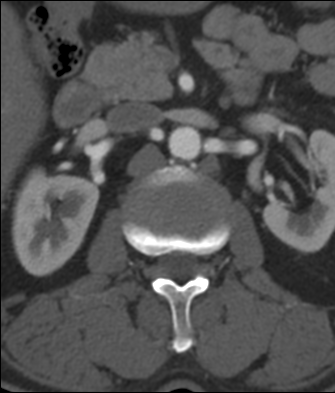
Axial CT angiography image of the abdomen.
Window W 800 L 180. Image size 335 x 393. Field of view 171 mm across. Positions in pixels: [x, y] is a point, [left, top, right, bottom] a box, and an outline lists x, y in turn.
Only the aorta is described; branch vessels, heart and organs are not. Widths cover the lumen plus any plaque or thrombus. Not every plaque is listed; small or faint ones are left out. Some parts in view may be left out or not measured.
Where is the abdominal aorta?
[170, 128, 201, 158].
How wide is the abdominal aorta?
17 x 16 mm.
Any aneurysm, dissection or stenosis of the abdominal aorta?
Single lumen, without aneurysm or stenosis.
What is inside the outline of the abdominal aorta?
Lumen: about 320 HU.